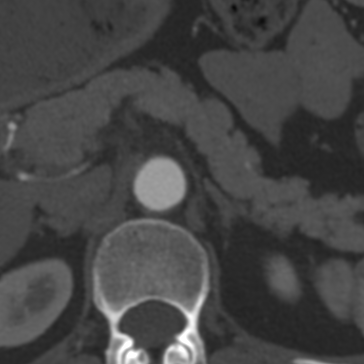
Transverse CT angiography image through the aorta.
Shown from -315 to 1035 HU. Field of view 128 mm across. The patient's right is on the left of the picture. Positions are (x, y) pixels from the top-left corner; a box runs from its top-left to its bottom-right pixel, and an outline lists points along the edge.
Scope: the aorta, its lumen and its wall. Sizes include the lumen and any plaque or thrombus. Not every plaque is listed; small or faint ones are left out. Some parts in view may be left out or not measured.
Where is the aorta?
Outline (150, 158) (170, 158) (186, 179) (184, 196) (166, 210) (152, 210) (135, 194) (137, 169).
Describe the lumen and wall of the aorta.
Patent lumen: near 500 HU.
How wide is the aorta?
Diameter about 18 mm.
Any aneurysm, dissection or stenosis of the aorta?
Single lumen, without aneurysm or stenosis.